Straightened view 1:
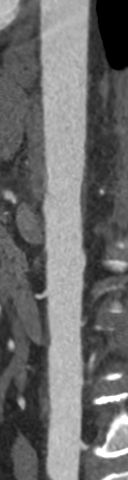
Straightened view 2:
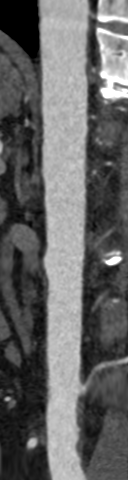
Straightened (curved planar) CT angiography reformats of the aorta in two planes at right angles.
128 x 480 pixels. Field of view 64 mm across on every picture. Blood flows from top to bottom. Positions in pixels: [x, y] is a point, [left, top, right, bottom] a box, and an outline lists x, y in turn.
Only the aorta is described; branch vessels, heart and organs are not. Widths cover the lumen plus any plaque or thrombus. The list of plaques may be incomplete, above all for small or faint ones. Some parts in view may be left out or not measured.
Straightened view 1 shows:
Aorta from the descending thoracic part to the abdominal part [40, 0, 88, 479]: single lumen, without aneurysm or stenosis, up to about 24 mm wide on this picture. Non-calcified wall material: [46, 422]; [82, 195].
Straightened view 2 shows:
Aorta from the descending thoracic part to the abdominal part [39, 0, 89, 479]: not aneurysmal, dissected or narrowed, up to about 24 mm wide on this picture. Non-calcified wall material: [79, 446]; [80, 401].
Summary:
No aneurysm, dissection or stenosis here. Atherosclerosis, with non-calcified plaque or thrombus.